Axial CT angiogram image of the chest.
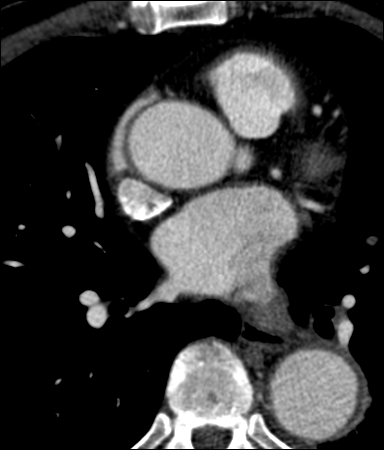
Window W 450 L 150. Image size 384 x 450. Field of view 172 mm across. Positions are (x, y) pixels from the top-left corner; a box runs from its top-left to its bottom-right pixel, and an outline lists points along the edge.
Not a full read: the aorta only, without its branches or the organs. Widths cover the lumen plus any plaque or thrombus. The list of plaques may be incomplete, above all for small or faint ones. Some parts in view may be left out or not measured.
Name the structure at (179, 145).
Lumen of the ascending aorta.
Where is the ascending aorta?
(129, 102)-(249, 188).
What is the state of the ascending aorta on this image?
Borderline in width, below aneurysm size; no dissection or stenosis.
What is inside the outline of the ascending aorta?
Lumen: about 240 HU.
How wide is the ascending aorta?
Short axis about 37 mm (oblique cut).
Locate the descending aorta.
(272, 347)-(365, 438).
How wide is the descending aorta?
43 x 41 mm.
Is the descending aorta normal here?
Aneurysmal.
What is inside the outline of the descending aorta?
Lumen: near 210 HU. Non-calcified plaque or thrombus: outline (324, 347) (336, 348) (346, 353) (359, 366) (365, 380) (363, 409) (359, 417) (339, 434) (336, 434) (336, 429) (347, 421) (354, 410) (357, 378) (341, 356) (325, 351), on the left side, near 40 HU.